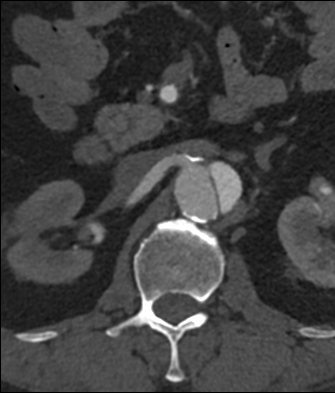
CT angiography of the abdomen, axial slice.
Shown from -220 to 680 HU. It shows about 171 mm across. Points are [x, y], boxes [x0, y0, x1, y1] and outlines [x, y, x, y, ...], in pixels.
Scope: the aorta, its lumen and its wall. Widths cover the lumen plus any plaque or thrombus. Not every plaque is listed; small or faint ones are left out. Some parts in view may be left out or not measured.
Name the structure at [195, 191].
False lumen of the abdominal aorta.
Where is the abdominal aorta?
[173, 153, 240, 223].
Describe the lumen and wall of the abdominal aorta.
True lumen: [227, 184], on the left side. False lumen: outline [183, 158, 192, 164, 195, 162, 209, 169, 209, 179, 213, 187, 213, 213, 209, 219, 196, 213, 189, 213, 182, 209, 177, 201, 176, 179, 182, 171, 179, 163], along the right wall, near 250 HU. Wall calcification: [193, 159], along the right anterior wall; [194, 218], on the posterior side.
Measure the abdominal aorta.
Measuring 36 by 34 mm.
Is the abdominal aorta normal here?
Dissection, with two lumens.